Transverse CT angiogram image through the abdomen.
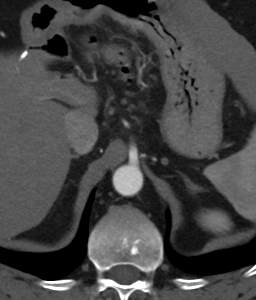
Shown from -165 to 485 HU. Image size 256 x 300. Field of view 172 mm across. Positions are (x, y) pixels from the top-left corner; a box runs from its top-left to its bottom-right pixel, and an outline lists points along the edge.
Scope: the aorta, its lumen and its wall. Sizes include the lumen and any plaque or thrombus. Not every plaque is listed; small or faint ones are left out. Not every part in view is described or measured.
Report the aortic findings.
Abdominal aorta (114, 167)-(141, 194): no aneurysm, dissection or stenosis, measuring 19 by 19 mm.